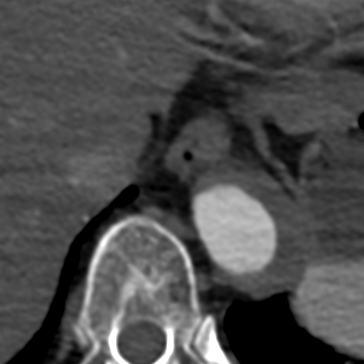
CT angiography of the chest, axial slice.
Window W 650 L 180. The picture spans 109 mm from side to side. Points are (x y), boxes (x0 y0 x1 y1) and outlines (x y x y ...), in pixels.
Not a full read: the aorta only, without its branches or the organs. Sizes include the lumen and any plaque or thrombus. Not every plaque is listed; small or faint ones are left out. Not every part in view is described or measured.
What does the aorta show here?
Descending thoracic aorta outline (216 163 257 167 278 181 296 203 312 235 312 262 297 281 264 294 248 294 237 290 218 273 212 253 200 235 194 209 194 183 204 169): non-enhancing wall thickening beside the lumen, short axis about 31 mm (oblique cut). Contrast-filled lumen: outline (217 187 234 187 246 194 260 204 274 224 274 248 260 269 235 272 221 265 200 235 194 208 196 197), on the right side, taking 45% of the vessel's area, about 300 HU. Wall thickening: (292 249), on the left side.